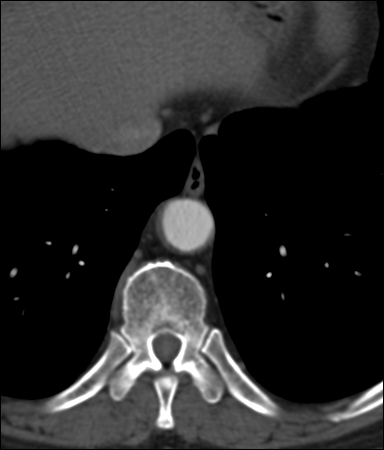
CT angiogram of the chest, axial slice.
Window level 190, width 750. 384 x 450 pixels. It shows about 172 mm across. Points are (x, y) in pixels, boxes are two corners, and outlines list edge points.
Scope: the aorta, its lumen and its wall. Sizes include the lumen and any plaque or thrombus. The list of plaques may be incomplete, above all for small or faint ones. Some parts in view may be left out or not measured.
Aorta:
Descending thoracic aorta (158, 200)-(213, 251): no aneurysm, dissection or stenosis, measuring 26 by 23 mm. Contrast-filled lumen: near 320 HU.
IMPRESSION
No aneurysm, dissection or stenosis here.